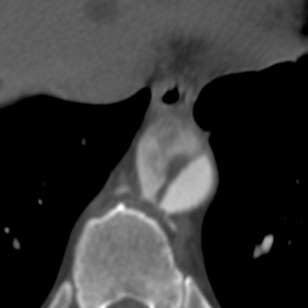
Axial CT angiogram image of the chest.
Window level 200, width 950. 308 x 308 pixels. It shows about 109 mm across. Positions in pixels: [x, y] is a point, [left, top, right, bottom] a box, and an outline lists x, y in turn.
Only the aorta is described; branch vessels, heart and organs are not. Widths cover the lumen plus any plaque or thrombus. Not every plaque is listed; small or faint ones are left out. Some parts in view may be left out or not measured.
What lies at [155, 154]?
False lumen of the descending thoracic aorta.
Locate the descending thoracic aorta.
Outline [165, 127, 192, 131, 198, 137, 198, 149, 211, 167, 211, 184, 205, 196, 196, 205, 180, 211, 165, 211, 150, 200, 142, 190, 138, 173, 140, 144, 151, 133].
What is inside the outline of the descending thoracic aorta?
True lumen: outline [201, 155, 211, 167, 211, 184, 205, 196, 188, 209, 161, 209, 159, 205, 170, 184], along the left posterior wall. False lumen: outline [165, 127, 192, 131, 198, 137, 198, 144, 193, 151, 172, 151, 167, 156, 164, 180, 154, 192, 154, 199, 150, 200, 140, 182, 138, 150, 151, 133], on the right anterior side, near 210 HU. Non-calcified wall material: outline [172, 152, 189, 153, 193, 160, 167, 186, 160, 203, 156, 204, 155, 192, 165, 180, 165, 163], about 30 HU.
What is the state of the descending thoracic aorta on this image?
Dissection.
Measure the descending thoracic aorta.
About 26 mm wide, cut at a slant.